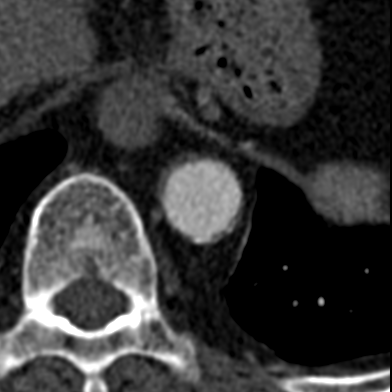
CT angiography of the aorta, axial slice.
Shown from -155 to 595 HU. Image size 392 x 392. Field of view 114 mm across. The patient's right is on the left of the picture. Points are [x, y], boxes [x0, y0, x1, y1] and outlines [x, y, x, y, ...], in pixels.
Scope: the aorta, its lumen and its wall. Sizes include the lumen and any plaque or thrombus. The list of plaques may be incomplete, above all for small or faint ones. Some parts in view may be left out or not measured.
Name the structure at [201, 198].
Lumen of the aorta.
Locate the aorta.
[164, 162, 253, 250].
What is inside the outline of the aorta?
Lumen: outline [196, 162, 222, 164, 234, 176, 240, 194, 239, 206, 227, 227, 206, 241, 194, 241, 192, 234, 176, 227, 164, 206, 168, 179, 185, 164], about 310 HU.
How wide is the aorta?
Measuring 27 by 26 mm.
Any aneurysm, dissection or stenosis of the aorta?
Not aneurysmal, dissected or narrowed.